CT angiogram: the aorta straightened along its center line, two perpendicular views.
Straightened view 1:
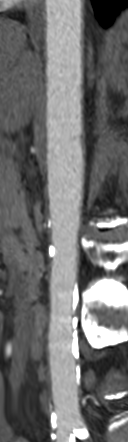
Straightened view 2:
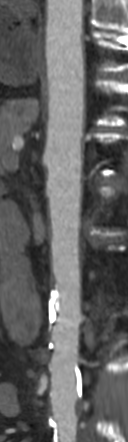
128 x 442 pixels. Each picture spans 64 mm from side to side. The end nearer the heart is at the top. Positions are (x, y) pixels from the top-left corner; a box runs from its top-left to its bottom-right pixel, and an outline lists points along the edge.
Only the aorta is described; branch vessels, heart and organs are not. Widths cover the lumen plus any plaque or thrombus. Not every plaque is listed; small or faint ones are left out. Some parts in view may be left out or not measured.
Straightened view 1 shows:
Aorta from the descending thoracic part to the abdominal part: outline (47, 0) (80, 1) (78, 136) (82, 165) (74, 245) (79, 293) (74, 311) (79, 322) (74, 362) (79, 378) (77, 410) (86, 434) (74, 441) (52, 440) (50, 425) (54, 407) (50, 404) (53, 380) (48, 340) (54, 262) (49, 250) (54, 242) (47, 228) (51, 218)
- finding: no aneurysm, dissection or stenosis
- size: greatest width here about 17 mm
- wall calcification: (51, 251); (53, 417); (75, 296); (75, 350); (77, 433); (78, 370)
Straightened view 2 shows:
Aorta from the descending thoracic part to the abdominal part: outline (48, 0) (81, 0) (83, 107) (75, 359) (82, 386) (81, 398) (73, 405) (73, 441) (54, 441) (48, 422) (54, 416) (49, 371) (53, 334) (48, 327) (53, 229) (49, 169) (44, 162) (50, 118)
- finding: no aneurysm, dissection or stenosis
- size: greatest width here about 18 mm
- wall calcification: (52, 317); (52, 423); (79, 387)
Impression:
No aneurysm, dissection or stenosis here. Atherosclerosis, with aortic wall calcification.